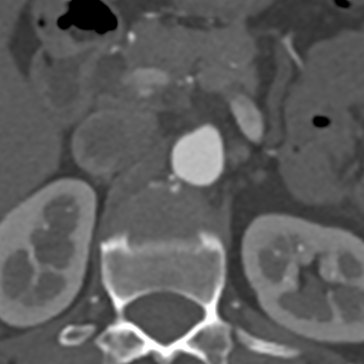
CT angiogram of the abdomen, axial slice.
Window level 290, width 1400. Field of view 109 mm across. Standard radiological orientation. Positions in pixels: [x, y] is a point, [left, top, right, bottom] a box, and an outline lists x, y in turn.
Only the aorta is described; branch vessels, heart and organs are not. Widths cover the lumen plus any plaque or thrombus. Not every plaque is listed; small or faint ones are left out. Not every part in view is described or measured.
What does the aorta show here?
[{"segment": "abdominal aorta", "location": "[171, 127, 222, 184]", "finding": "unremarkable", "size": "about 17 mm across", "patent lumen": "about 610 HU"}]